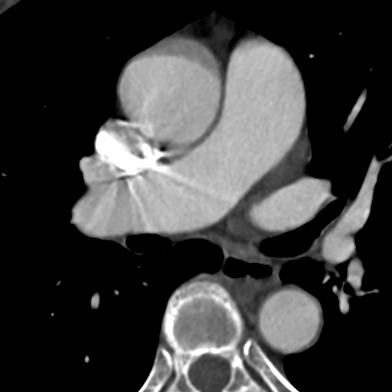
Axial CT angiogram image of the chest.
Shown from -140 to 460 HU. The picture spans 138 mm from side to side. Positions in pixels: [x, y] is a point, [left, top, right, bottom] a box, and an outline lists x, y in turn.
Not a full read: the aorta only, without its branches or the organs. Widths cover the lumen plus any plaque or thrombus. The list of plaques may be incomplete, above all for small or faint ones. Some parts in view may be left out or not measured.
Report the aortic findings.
Ascending aorta [121, 48, 218, 143]: not aneurysmal, dissected or narrowed, diameter about 34 mm. Lumen: about 260 HU.
Descending aorta [261, 292, 317, 348]: single lumen, without aneurysm or stenosis, diameter about 20 mm.